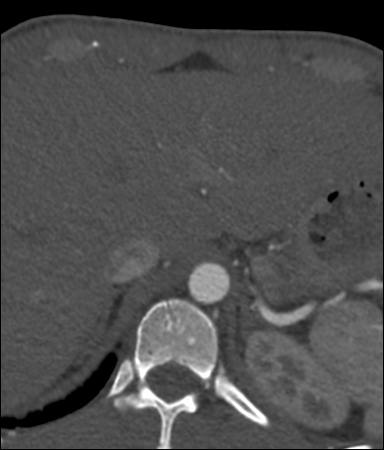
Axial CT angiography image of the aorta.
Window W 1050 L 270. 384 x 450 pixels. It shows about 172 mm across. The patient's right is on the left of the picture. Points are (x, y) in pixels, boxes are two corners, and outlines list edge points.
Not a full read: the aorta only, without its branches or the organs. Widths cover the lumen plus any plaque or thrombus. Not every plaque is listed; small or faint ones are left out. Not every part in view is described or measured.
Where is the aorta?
(189, 263)-(228, 302).
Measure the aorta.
Diameter about 18 mm.
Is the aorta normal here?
Normal.
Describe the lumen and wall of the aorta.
Patent lumen: near 410 HU.